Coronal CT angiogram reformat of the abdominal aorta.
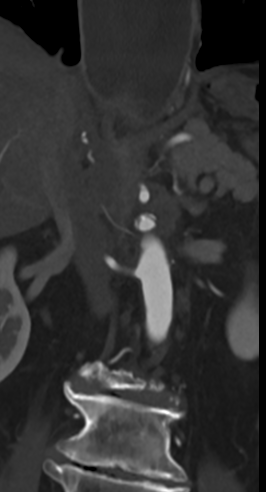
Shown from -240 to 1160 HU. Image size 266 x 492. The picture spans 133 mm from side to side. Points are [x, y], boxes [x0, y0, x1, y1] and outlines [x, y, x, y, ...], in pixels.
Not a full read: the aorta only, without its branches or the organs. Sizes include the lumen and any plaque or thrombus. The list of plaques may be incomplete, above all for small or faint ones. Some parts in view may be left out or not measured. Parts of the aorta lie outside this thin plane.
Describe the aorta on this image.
Abdominal aorta outline [146, 238, 156, 238, 162, 245, 172, 284, 172, 318, 165, 337, 160, 341, 153, 341, 147, 332, 142, 283, 134, 273, 143, 251, 142, 242]: single lumen, without aneurysm or stenosis, greatest width here about 16 mm.